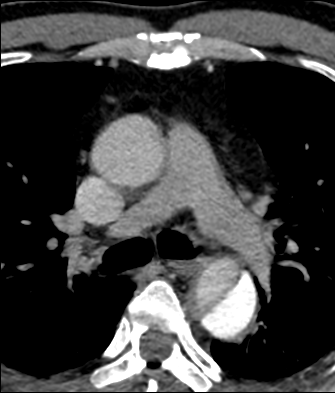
Transverse CT angiogram image through the chest.
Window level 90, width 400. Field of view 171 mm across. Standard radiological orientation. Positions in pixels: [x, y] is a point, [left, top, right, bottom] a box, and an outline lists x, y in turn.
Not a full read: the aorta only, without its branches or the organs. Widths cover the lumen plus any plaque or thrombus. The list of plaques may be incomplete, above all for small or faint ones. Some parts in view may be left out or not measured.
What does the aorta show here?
Descending thoracic aorta outline [217, 261, 231, 261, 238, 269, 245, 271, 251, 278, 256, 292, 258, 301, 256, 324, 245, 336, 236, 340, 223, 340, 214, 336, 193, 314, 189, 304, 191, 282, 203, 269]: dissected, with a true and a false lumen, 42 x 34 mm. True lumen: outline [217, 261, 231, 261, 233, 267, 227, 269, 234, 271, 235, 274, 227, 279, 229, 286, 220, 295, 215, 299, 202, 302, 197, 298, 199, 279, 204, 278, 203, 271, 211, 263], on the right anterior side, about 170 HU. False lumen: outline [242, 271, 249, 275, 256, 292, 252, 317, 247, 325, 233, 337, 215, 336, 202, 324, 201, 319, 211, 311, 219, 299, 224, 298, 222, 294, 227, 292, 231, 284, 234, 286, 238, 282], on the left posterior side, near 300 HU. Non-calcified plaque or thrombus: [193, 303], along the right wall; [250, 327], on the left posterior side.